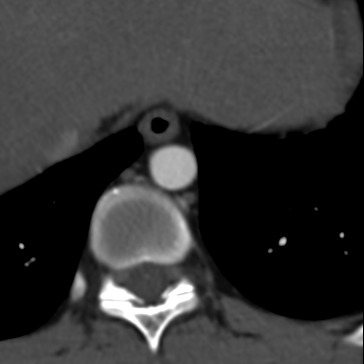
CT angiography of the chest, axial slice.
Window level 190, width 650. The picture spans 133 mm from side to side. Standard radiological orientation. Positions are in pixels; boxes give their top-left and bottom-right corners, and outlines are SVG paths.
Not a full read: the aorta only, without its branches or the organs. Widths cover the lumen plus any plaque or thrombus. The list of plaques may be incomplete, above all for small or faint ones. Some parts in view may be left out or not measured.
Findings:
Descending aorta outline M167 147L184 149L195 162L193 177L176 188L159 184L152 173V158Z: unremarkable, measuring 16 by 15 mm.
Summary:
Normal aorta here.